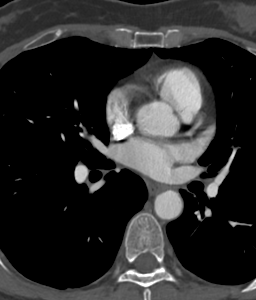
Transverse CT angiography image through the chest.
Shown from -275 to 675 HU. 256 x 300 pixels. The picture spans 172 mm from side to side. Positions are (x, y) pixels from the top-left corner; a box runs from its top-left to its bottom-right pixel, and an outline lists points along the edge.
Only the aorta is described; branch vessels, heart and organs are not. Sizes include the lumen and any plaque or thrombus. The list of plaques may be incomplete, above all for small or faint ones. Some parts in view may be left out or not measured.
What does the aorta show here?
[{"segment": "ascending aorta", "location": "(136, 98)-(178, 141)", "finding": "single lumen, without aneurysm or stenosis", "size": "30 x 28 mm"},
{"segment": "descending aorta", "location": "(155, 191)-(181, 218)", "finding": "not aneurysmal, dissected or narrowed", "size": "measuring 19 by 18 mm", "lumen": "about 390 HU"}]